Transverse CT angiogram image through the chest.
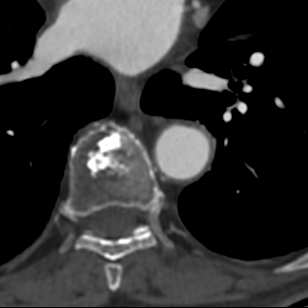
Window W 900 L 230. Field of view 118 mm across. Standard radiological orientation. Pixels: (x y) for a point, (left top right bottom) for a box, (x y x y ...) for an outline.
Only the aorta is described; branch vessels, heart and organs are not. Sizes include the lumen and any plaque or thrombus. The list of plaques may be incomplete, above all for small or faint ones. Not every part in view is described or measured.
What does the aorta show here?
Descending aorta: (157 122 209 179)
- finding: no aneurysm, dissection or stenosis
- size: measuring 23 by 20 mm